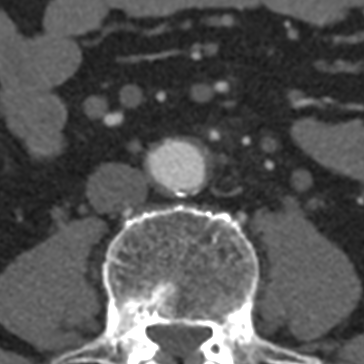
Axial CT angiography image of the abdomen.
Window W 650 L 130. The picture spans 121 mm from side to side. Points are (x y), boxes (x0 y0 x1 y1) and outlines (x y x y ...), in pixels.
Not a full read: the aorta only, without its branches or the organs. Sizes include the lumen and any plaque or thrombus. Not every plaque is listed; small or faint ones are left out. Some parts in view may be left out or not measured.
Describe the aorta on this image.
Abdominal aorta: outline (167 141 185 143 202 158 202 179 198 189 189 196 179 196 152 173 150 158)
- finding: single lumen, without aneurysm or stenosis
- size: measuring 19 by 16 mm
- calcified plaque: (180 194), along the posterior wall